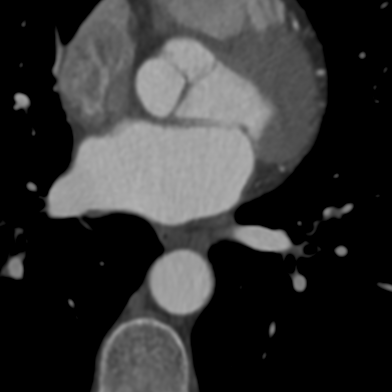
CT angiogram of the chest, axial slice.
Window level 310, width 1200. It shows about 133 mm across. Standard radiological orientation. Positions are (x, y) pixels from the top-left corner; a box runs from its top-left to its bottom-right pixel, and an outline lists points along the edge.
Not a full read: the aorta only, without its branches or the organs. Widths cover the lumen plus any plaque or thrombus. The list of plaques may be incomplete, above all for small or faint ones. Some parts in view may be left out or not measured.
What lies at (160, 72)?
Contrast-filled lumen of the proximal ascending aorta.
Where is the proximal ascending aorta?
(174, 78).
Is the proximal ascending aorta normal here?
No dissection or stenosis seen.
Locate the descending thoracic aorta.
(150, 249)-(210, 313).
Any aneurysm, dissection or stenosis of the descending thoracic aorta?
Not aneurysmal, dissected or narrowed.
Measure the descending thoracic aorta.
Diameter about 21 mm.
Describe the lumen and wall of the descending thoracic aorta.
Contrast-filled lumen: near 450 HU.